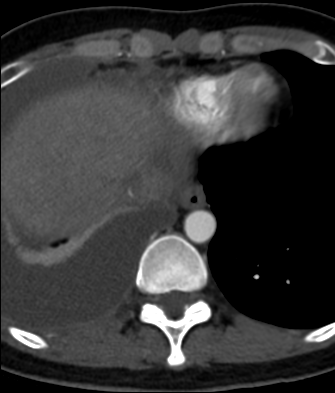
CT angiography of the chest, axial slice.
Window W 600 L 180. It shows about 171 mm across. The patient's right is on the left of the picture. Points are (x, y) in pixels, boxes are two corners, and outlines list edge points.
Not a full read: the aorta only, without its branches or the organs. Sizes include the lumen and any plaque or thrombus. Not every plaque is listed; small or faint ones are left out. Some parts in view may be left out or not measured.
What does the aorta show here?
[{"segment": "descending aorta", "location": "(186, 212)-(214, 240)", "finding": "normal", "size": "measuring 16 by 15 mm", "lumen": "near 300 HU"}]